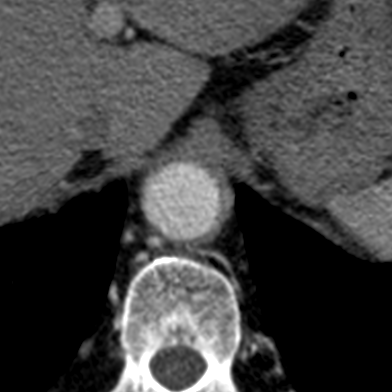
Axial CT angiogram image of the aorta.
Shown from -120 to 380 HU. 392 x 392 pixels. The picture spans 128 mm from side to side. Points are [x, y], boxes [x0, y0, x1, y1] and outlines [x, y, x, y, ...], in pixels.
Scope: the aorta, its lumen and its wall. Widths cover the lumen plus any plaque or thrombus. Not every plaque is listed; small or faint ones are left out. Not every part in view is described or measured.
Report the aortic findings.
Aorta outline [171, 163, 193, 163, 216, 182, 216, 222, 202, 234, 176, 238, 166, 234, 148, 216, 146, 188, 150, 180]: single lumen, without aneurysm or stenosis, 25 x 24 mm.